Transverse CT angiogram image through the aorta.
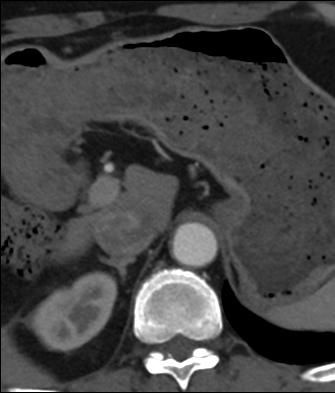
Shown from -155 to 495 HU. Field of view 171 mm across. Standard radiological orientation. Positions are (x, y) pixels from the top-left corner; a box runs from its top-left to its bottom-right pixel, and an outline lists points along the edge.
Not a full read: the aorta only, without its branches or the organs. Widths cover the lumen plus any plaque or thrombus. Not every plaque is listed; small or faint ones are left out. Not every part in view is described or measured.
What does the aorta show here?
Aorta (168, 224)-(215, 265): no aneurysm, dissection or stenosis, 25 x 22 mm. Non-calcified wall material: (171, 251), on the right side, about 50 HU.